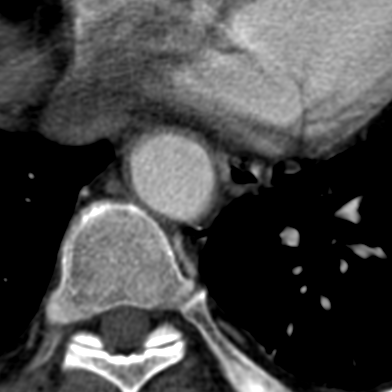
CT angiography of the chest, axial slice.
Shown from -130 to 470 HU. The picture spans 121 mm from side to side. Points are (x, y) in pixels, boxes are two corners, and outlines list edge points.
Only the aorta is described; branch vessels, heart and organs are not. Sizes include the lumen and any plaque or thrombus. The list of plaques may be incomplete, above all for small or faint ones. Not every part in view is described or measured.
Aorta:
Descending aorta (131, 133)-(212, 219): single lumen, without aneurysm or stenosis, measuring 28 by 24 mm. Contrast-filled lumen: about 270 HU.
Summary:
No aneurysm, dissection or stenosis here.